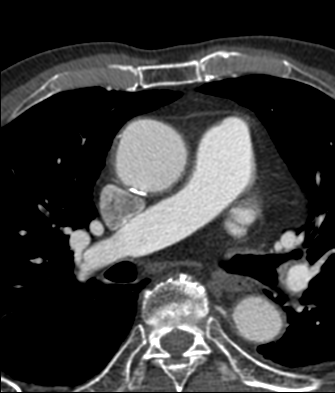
Axial CT angiography image of the chest.
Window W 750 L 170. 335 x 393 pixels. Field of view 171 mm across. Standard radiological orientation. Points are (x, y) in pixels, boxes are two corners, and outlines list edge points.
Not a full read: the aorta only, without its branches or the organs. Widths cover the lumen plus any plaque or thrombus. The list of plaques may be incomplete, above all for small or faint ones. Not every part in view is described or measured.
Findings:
Proximal ascending aorta outline (139, 119) (151, 119) (170, 127) (181, 138) (186, 151) (184, 169) (180, 176) (165, 189) (146, 194) (134, 193) (118, 177) (115, 169) (119, 135) (130, 123): borderline in width, below aneurysm size; no dissection or stenosis, diameter about 38 mm.
Descending aorta outline (248, 297) (261, 297) (279, 313) (281, 327) (270, 340) (249, 340) (238, 331) (233, 318) (234, 308): single lumen, without aneurysm or stenosis, measuring 26 by 22 mm.
Conclusion:
Borderline calibre of the proximal ascending aorta.